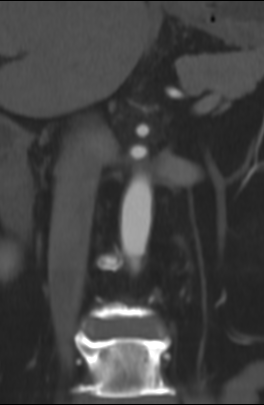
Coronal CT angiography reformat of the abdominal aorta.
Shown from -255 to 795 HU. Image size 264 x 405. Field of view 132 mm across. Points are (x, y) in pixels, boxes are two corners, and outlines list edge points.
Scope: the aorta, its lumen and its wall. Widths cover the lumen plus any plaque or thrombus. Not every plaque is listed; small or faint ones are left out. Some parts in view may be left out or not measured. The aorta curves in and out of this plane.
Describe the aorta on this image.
[{"segment": "abdominal aorta", "location": "(121, 177)-(151, 261)", "finding": "no aneurysm, dissection or stenosis", "size": "greatest width here about 14 mm"}]